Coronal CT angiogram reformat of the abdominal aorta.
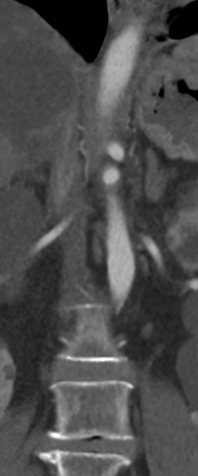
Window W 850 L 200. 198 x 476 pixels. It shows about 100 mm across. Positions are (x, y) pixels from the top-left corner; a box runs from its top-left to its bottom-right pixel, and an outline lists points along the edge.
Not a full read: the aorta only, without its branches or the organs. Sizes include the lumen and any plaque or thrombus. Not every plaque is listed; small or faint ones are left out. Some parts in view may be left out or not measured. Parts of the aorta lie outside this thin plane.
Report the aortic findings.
[{"segment": "aorta from the descending thoracic part to the diaphragm", "location": "outline (128, 27) (138, 27) (138, 43) (133, 66) (114, 104) (103, 107) (99, 93) (104, 62) (113, 41)", "finding": "single lumen, without aneurysm or stenosis", "size": "only partly in this plane"},
{"segment": "abdominal aorta", "location": "outline (110, 199) (114, 199) (117, 209) (121, 213) (133, 260) (132, 278) (123, 297) (117, 297) (114, 294) (109, 278)", "finding": "no aneurysm, dissection or stenosis", "size": "up to about 13 mm wide on this picture"}]